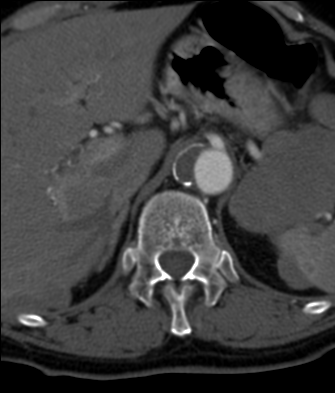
CT angiogram of the aorta, axial slice.
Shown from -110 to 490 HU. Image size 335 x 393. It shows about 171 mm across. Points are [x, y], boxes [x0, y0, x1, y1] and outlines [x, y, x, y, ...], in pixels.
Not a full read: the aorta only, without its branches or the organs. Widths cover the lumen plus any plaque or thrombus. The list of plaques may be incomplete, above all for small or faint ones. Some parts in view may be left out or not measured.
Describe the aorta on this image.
Aorta: outline [199, 136, 206, 136, 210, 144, 223, 151, 231, 161, 231, 181, 219, 192, 208, 193, 198, 188, 192, 188, 182, 184, 173, 175, 174, 152]
- finding: dissected segment
- size: 33 x 26 mm
- true lumen: outline [214, 148, 223, 151, 231, 161, 232, 175, 231, 181, 223, 190, 208, 193, 198, 186, 194, 176, 194, 165, 203, 151], on the left posterior side, near 270 HU
- non-calcified wall material: [185, 163], on the right anterior side; [193, 184], on the right posterior side
- calcified plaque: [187, 184], on the right posterior side